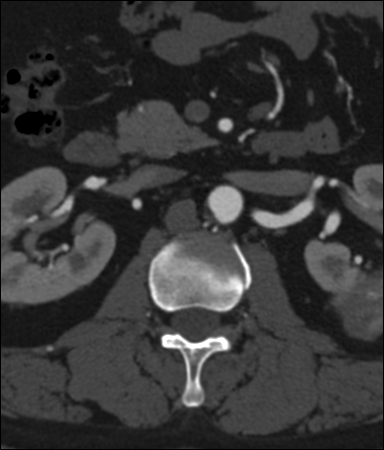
Transverse CT angiogram image through the abdomen.
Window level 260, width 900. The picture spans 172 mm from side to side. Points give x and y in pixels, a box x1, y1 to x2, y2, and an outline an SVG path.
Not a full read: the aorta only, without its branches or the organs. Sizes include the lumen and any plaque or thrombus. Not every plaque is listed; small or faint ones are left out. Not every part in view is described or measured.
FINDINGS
Abdominal aorta x1=207 y1=188 x2=240 y2=221: no aneurysm, dissection or stenosis, about 15 mm across. Lumen: about 420 HU.
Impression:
No aneurysm, dissection or stenosis here.